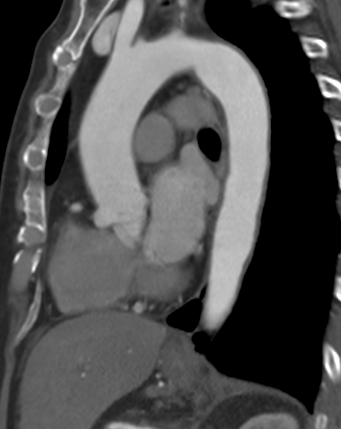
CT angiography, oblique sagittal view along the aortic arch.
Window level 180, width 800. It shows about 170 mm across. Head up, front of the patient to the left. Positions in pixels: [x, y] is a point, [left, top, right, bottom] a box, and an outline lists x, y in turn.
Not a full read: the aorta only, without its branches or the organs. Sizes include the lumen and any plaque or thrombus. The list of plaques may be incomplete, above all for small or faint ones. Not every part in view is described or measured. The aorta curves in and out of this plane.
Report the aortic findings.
Aorta from the ascending part to the descending thoracic part [79, 30, 267, 326]: single lumen, without aneurysm or stenosis, greatest width here about 28 mm.